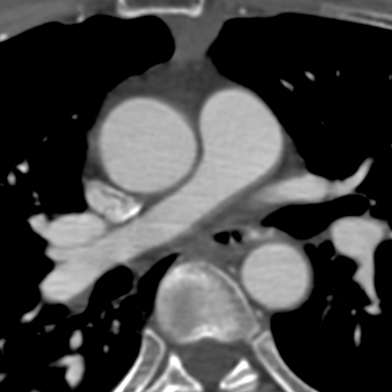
Transverse CT angiography image through the chest.
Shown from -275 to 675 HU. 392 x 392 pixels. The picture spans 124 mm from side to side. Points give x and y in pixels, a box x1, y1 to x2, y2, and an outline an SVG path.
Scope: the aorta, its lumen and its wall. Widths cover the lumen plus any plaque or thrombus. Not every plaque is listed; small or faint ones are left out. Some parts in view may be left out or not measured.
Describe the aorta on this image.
Ascending aorta: x1=99 y1=99 x2=195 y2=191
- finding: not aneurysmal, dissected or narrowed
- size: diameter about 30 mm
- patent lumen: near 390 HU
Descending thoracic aorta: x1=243 y1=243 x2=308 y2=308
- finding: unremarkable
- size: about 21 mm across
- patent lumen: about 410 HU